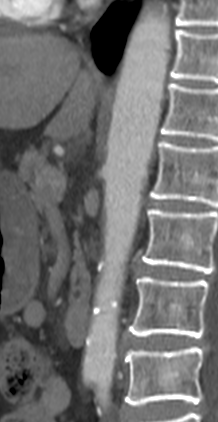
Sagittal CT angiogram reformat of the abdominal aorta.
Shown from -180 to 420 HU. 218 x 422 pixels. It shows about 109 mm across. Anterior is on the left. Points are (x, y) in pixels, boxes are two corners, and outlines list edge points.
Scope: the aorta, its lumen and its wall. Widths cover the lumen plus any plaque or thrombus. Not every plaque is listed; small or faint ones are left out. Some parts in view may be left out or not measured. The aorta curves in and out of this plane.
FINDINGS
Aorta from the descending thoracic part to the abdominal part outline (147, 16) (163, 16) (167, 26) (156, 146) (149, 153) (147, 180) (140, 185) (136, 226) (127, 250) (122, 307) (116, 313) (115, 368) (108, 383) (93, 383) (85, 380) (80, 359) (82, 342) (90, 331) (89, 312) (101, 262) (101, 214) (107, 210) (101, 169) (128, 49): not aneurysmal, dissected or narrowed, greatest width here about 24 mm. Non-calcified plaque or thrombus: (84, 351); (98, 278); (104, 219). Wall calcification: (88, 342); (96, 310).
Summary:
No aneurysm, dissection or stenosis here. Atherosclerosis, with calcified plaque and non-calcified plaque or thrombus.